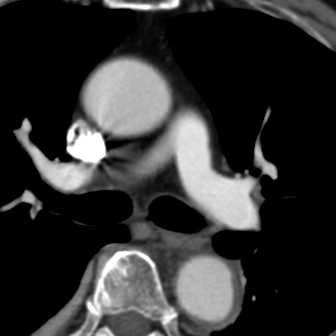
Axial CT angiogram image of the chest.
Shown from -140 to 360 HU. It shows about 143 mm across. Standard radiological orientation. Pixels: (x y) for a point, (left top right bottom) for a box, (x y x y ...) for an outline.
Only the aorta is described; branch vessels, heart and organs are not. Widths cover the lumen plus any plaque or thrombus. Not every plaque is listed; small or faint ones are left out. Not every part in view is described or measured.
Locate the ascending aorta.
Outline (118 60 132 60 145 65 163 82 167 92 166 111 153 124 140 131 115 132 100 124 86 105 89 83 102 68).
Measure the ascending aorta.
34 x 31 mm.
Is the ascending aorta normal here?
Not aneurysmal, dissected or narrowed.
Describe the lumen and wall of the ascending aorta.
Lumen: about 210 HU.
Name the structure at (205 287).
Lumen of the descending aorta.
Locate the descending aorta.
Outline (195 258 216 259 229 271 232 299 223 318 201 318 181 304 178 293 179 273).
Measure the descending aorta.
28 x 23 mm.
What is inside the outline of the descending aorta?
Lumen: near 220 HU.
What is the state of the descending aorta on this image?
Not aneurysmal, dissected or narrowed.